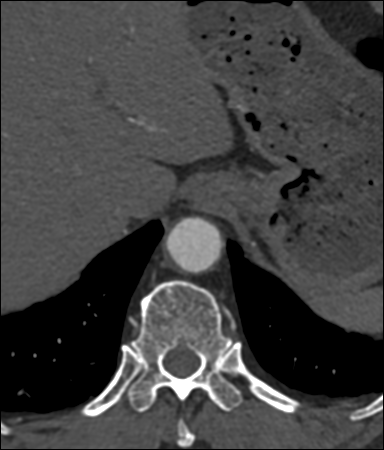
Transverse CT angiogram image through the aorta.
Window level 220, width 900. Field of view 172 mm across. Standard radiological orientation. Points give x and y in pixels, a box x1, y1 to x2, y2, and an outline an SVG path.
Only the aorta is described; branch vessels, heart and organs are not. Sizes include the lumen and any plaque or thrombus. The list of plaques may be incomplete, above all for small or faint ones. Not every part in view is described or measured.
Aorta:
Aorta x1=164 y1=218 x2=219 y2=272: single lumen, without aneurysm or stenosis, 26 x 24 mm. Non-calcified wall material: (x=169, y=258), on the right posterior side.
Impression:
No aneurysm, dissection or stenosis here. Non-calcified plaque or thrombus.